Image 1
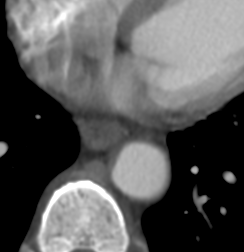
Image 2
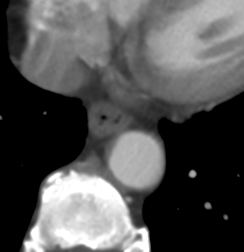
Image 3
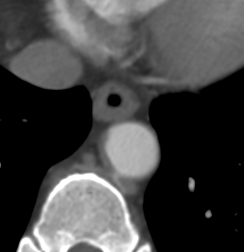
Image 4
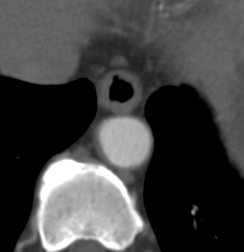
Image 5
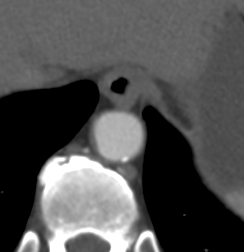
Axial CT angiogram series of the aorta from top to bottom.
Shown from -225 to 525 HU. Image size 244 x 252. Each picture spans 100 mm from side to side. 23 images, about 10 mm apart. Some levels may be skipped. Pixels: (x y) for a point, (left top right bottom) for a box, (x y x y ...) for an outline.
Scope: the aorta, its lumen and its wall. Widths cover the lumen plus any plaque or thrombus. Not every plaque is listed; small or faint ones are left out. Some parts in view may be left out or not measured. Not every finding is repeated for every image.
Image 5. Descending aorta (96 112 142 160): unremarkable, measuring 20 by 19 mm.
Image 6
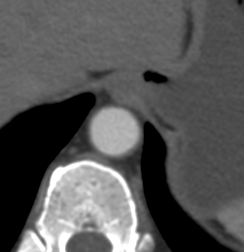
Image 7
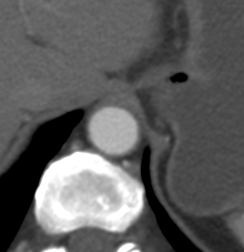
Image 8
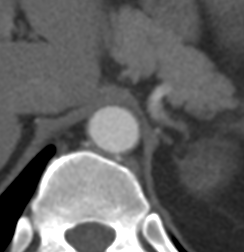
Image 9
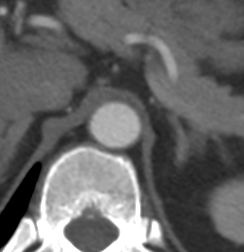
Image 7. Aorta (89 107 136 154): unremarkable, 20 x 19 mm.
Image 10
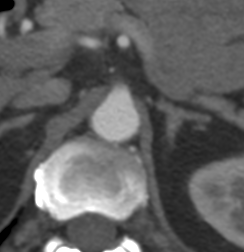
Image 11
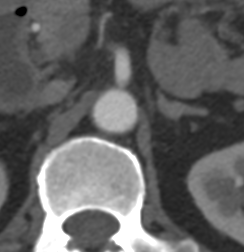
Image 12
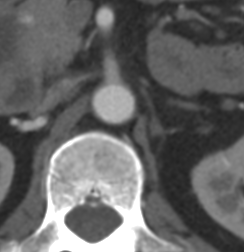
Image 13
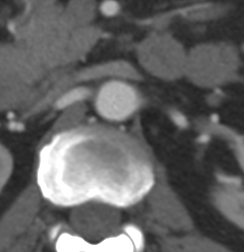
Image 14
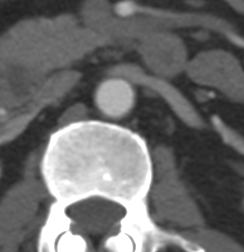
Image 13. Abdominal aorta (97 81 137 119): normal, 17 x 16 mm.
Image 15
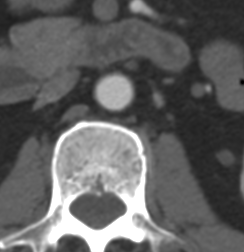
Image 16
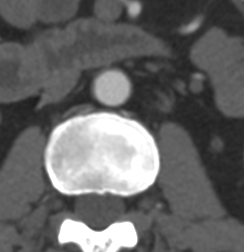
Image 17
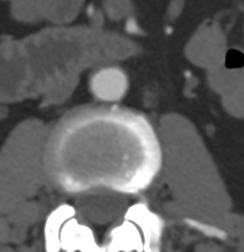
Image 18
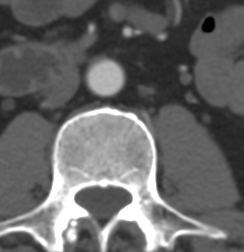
Image 15. Abdominal aorta (97 76 131 108): unremarkable, diameter about 14 mm.
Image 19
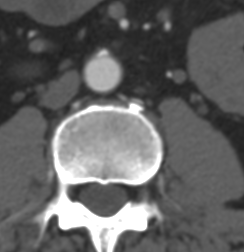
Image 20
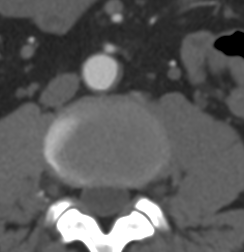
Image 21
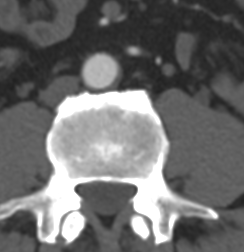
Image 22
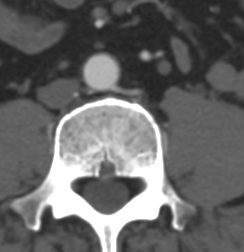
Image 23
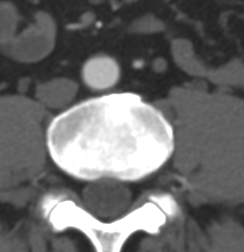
Image 19. Abdominal aorta (86 55 119 90): normal, about 14 mm across.
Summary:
Normal aorta on these images.